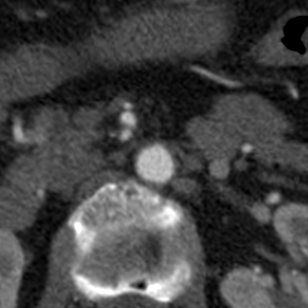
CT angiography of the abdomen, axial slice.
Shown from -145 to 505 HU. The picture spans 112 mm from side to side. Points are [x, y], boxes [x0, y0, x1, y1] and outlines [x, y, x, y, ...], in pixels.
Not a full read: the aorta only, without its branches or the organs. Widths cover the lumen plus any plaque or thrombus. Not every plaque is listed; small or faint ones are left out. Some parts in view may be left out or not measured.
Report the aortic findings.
Abdominal aorta [138, 147, 172, 181]: not aneurysmal, dissected or narrowed, measuring 14 by 12 mm. Lumen: near 320 HU.